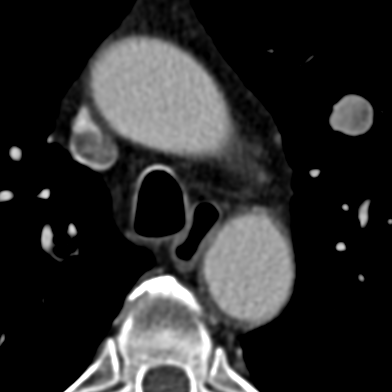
CT angiography of the chest, axial slice.
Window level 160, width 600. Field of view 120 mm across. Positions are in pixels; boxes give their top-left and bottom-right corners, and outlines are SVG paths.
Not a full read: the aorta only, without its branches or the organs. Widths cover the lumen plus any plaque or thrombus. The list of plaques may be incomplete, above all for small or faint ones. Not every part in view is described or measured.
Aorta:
Ascending aorta x1=92 y1=39 x2=226 y2=152: single lumen, without aneurysm or stenosis, about 31 mm wide, cut at a slant. Contrast-filled lumen: about 240 HU.
Descending thoracic aorta x1=201 y1=214 x2=290 y2=326: not aneurysmal, dissected or narrowed, short axis about 27 mm (oblique cut). Contrast-filled lumen: near 230 HU. Non-calcified wall material: (x=205, y=287), on the right posterior side.
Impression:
No aneurysm, dissection or stenosis here. Atherosclerosis, with non-calcified plaque or thrombus.